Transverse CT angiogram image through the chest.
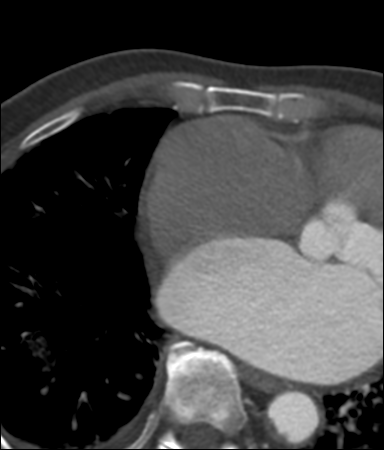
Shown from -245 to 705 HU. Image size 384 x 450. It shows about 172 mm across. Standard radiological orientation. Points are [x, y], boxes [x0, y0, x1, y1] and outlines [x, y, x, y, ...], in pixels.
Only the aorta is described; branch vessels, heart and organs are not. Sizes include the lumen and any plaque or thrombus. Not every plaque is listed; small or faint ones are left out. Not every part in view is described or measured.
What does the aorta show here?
Descending thoracic aorta outline [290, 390, 308, 395, 317, 404, 321, 415, 317, 434, 308, 443, 296, 447, 278, 443, 269, 434, 264, 422, 269, 403, 277, 395]: no aneurysm, dissection or stenosis, partly outside the picture. Contrast-filled lumen: [294, 415], about 450 HU. Non-calcified wall material: [273, 432], on the right posterior side.